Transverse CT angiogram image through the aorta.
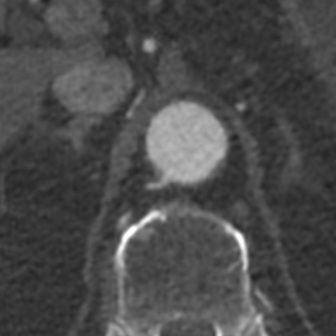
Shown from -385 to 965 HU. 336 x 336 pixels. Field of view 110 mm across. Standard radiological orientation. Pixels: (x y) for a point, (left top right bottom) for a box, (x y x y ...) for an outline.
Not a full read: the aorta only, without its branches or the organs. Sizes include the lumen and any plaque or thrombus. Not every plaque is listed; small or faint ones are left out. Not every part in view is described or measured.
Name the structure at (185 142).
Patent lumen of the aorta.
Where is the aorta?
(146 102 226 182).
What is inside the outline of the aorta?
Patent lumen: about 510 HU.
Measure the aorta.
Measuring 27 by 26 mm.
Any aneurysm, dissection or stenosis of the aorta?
Wider than usual; no dissection or stenosis.